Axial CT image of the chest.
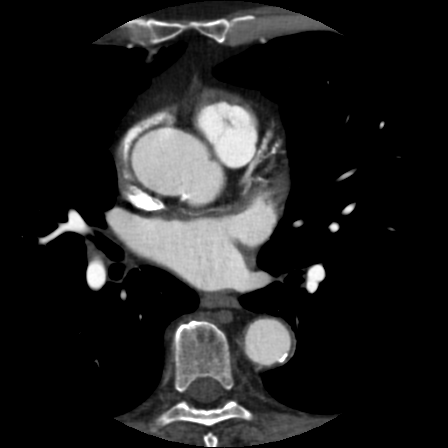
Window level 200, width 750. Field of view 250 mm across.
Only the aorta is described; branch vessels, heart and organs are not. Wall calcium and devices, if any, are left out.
Aortic parts shown: ascending aorta and descending aorta.
IMPRESSION
Arterial phase. Attenuation in the aorta is near 390 HU. No aneurysm or dissection.